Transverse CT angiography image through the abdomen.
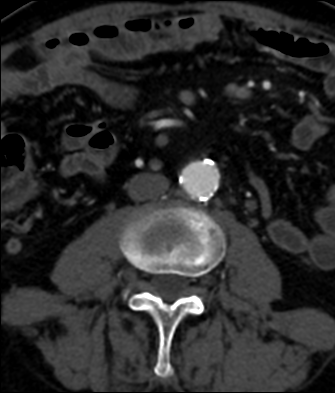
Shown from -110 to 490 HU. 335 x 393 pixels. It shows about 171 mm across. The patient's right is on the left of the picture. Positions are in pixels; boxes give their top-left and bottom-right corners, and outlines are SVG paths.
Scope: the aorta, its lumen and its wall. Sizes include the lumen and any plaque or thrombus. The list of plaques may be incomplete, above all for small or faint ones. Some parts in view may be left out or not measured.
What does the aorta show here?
Abdominal aorta: x1=178 y1=160 x2=219 y2=201
- finding: no aneurysm, dissection or stenosis
- size: 22 x 21 mm
- lumen: near 290 HU
- wall calcification: (x=181, y=180), on the right side; (x=202, y=198), along the posterior wall; (x=210, y=162), on the left anterior side; (x=211, y=194), on the left posterior side; (x=215, y=187), on the left posterior side